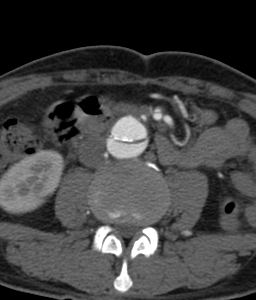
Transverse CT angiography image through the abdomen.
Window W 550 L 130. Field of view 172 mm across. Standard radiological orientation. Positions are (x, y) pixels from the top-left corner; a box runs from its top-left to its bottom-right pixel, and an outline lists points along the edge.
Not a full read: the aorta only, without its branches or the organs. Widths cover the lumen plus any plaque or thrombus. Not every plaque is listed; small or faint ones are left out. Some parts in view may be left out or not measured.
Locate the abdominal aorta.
(107, 117)-(146, 157).
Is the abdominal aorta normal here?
Dissection, with two lumens.
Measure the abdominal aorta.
Diameter about 27 mm.
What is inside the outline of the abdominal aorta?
True lumen: outline (124, 117) (132, 117) (138, 121) (145, 129) (145, 137) (135, 139) (131, 136) (128, 137) (126, 133) (113, 136) (111, 133) (112, 128), along the anterior wall, near 290 HU. False lumen: outline (109, 138) (111, 141) (128, 145) (145, 141) (146, 144) (145, 147) (134, 156) (117, 157) (108, 149) (107, 140), along the posterior wall, near 270 HU.